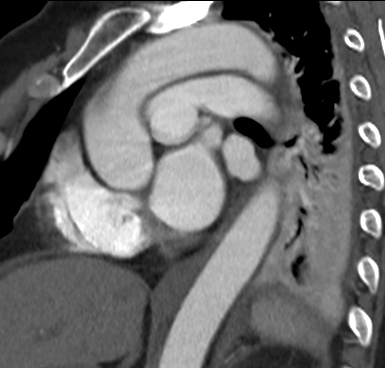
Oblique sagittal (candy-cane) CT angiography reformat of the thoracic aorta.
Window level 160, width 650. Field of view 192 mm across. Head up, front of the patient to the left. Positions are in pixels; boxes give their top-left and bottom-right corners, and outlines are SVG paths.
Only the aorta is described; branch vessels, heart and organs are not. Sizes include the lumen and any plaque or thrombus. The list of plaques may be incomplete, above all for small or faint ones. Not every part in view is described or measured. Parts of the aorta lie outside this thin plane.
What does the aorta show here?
[{"segment": "aorta from the ascending part to the arch", "location": "outline M186 25L246 28L273 58L271 73L262 78L247 66H208L180 74L147 91L136 108L149 151H90L84 136L90 124L87 118L105 115L112 108L114 90L128 67L125 63L147 45Z", "finding": "no aneurysm, dissection or stenosis", "size": "cut off-center by this plane"},
{"segment": "aorta from the descending thoracic part to the diaphragm", "location": "outline M269 186H271V191L277 195L275 198L278 201L275 206L277 216L271 225V231L256 264L234 293L208 338L199 366L160 367L174 322L178 313L182 311L191 290L242 214Z", "finding": "unremarkable", "size": "up to about 20 mm wide on this picture"}]